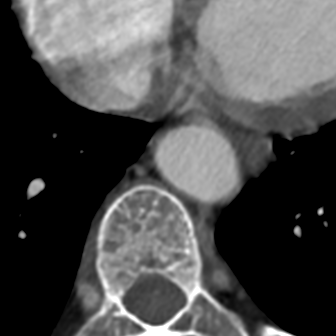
Transverse CT angiography image through the chest.
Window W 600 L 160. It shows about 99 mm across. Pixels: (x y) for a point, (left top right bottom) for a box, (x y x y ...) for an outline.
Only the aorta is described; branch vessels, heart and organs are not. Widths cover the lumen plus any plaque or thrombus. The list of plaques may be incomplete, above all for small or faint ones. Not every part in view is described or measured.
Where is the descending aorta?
(157 128 235 200).
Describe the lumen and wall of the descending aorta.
Patent lumen: about 260 HU.
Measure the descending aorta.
About 20 mm wide, cut at a slant.
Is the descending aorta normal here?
Not aneurysmal, dissected or narrowed.